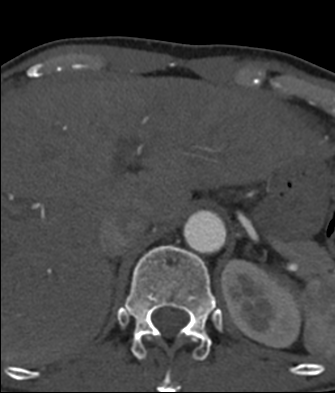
CT angiography of the aorta, axial slice.
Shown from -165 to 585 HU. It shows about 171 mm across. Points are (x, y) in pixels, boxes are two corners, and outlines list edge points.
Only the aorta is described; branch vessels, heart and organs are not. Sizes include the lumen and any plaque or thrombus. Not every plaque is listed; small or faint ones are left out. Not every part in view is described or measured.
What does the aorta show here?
Aorta outline (201, 212) (214, 215) (224, 230) (223, 241) (209, 251) (196, 249) (189, 243) (185, 235) (186, 225) (190, 219): unremarkable, about 20 mm across. Lumen: near 300 HU.